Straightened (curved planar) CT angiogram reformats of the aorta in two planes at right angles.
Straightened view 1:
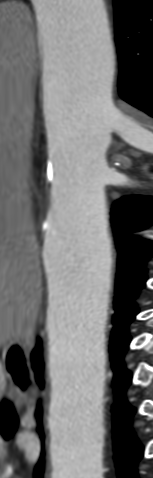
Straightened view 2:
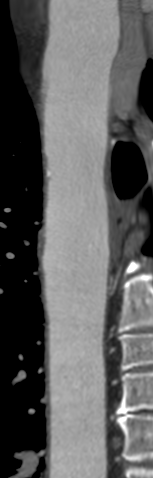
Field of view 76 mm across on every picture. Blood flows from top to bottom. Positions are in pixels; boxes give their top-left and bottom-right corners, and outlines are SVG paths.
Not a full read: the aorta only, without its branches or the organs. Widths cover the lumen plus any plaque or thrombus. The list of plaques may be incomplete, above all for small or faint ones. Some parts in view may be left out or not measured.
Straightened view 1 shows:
Aorta from the ascending part to the descending thoracic part outline M31 0L104 1L114 56L112 100L132 117L119 133L111 135L105 151L108 166L114 168L115 185L104 186L113 261L104 334L103 477H50L49 292L41 251L42 220L51 202V185L37 11Z: mild dilatation in the descending part. Wall calcification: (x=45, y=225); (x=49, y=169).
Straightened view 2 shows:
Aorta from the ascending part to the descending thoracic part outline M51 0H117L118 5L119 30H103L118 41L110 67L107 147L103 166L109 238L102 337L105 477H49V319L41 263L47 203L42 77Z: wider than usual in the descending part, up to about 34 mm wide on this picture.
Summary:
Mild dilatation of the descending thoracic aorta. Calcified plaque.